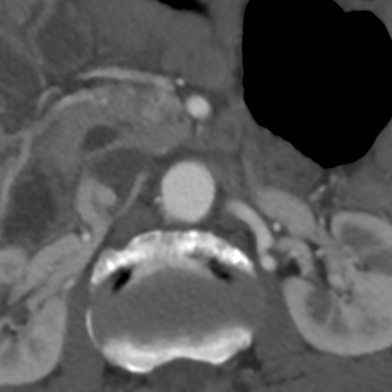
Axial CT angiography image of the abdomen.
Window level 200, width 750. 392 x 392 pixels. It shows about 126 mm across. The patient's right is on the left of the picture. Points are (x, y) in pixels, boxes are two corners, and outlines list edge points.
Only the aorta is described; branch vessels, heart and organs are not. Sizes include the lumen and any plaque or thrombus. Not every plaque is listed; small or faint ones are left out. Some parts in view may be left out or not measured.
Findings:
Abdominal aorta outline (180, 162) (201, 164) (212, 177) (210, 207) (197, 220) (174, 218) (159, 205) (163, 179): not aneurysmal, dissected or narrowed, 20 x 17 mm. Lumen: about 340 HU.
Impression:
No aneurysm, dissection or stenosis here.